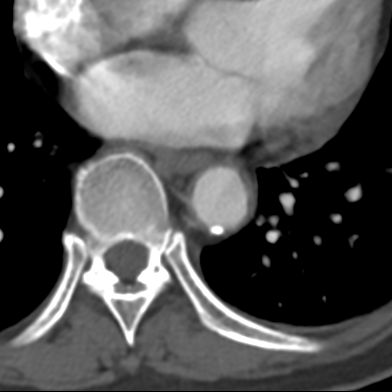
Axial CT angiogram image of the chest.
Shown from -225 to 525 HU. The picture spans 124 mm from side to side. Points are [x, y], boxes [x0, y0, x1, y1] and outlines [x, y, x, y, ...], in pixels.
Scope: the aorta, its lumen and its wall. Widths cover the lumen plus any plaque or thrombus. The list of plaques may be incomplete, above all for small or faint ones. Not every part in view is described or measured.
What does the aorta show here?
Descending aorta [188, 165, 253, 234]: not aneurysmal, dissected or narrowed, 22 x 20 mm. Patent lumen: [219, 197]. Calcified plaque: [217, 230], on the posterior side.